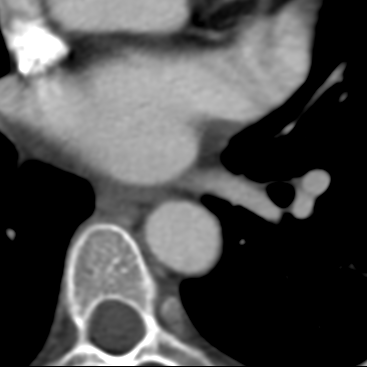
CT angiography of the chest, axial slice.
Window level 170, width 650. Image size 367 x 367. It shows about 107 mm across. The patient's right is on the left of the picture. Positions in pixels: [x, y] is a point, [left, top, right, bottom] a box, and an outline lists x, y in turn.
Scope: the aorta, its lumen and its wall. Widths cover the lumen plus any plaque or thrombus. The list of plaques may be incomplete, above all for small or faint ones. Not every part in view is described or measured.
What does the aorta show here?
Descending aorta: [146, 202, 216, 270]
- finding: normal
- size: 22 x 19 mm
- contrast-filled lumen: about 280 HU